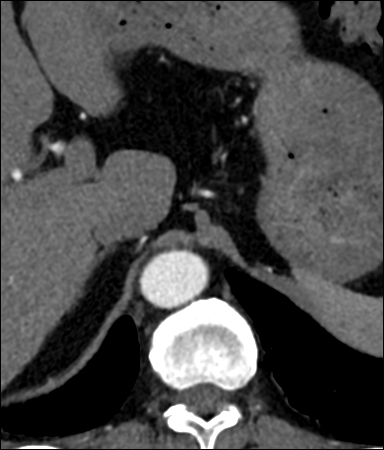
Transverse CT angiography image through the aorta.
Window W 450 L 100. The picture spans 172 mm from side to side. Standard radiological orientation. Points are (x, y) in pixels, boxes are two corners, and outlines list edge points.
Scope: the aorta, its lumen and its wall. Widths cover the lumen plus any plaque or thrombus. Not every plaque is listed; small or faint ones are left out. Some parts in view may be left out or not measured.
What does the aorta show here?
Aorta: (141, 252)-(206, 306)
- finding: single lumen, without aneurysm or stenosis
- size: about 24 mm wide, cut at a slant
- contrast-filled lumen: about 260 HU